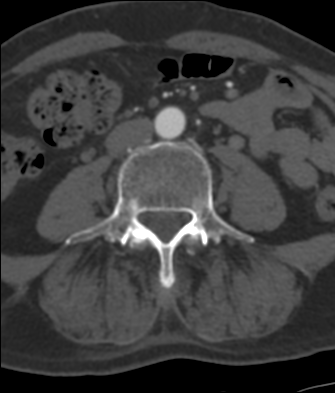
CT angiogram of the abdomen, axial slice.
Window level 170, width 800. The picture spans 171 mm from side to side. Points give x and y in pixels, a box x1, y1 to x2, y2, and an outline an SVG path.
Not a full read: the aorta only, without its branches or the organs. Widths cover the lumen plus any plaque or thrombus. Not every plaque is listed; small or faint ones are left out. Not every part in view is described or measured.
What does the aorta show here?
Abdominal aorta x1=156 y1=109 x2=184 y2=137: no aneurysm, dissection or stenosis, measuring 16 by 14 mm. Lumen: about 330 HU.